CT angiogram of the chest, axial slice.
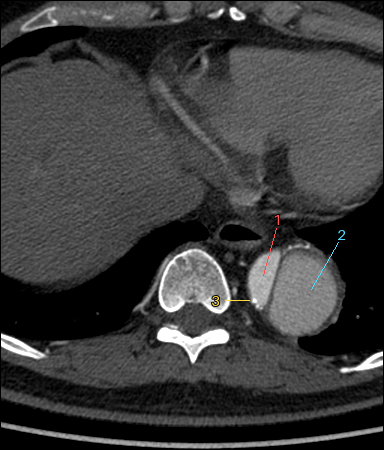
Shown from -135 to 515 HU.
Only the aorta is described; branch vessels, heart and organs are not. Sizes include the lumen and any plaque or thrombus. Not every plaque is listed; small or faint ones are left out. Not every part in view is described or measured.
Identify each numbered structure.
1. True lumen of the descending aorta.
2. False lumen of the descending aorta.
3. Wall calcification in the descending aorta.
Dissection of the descending aorta. Aortic wall calcification.